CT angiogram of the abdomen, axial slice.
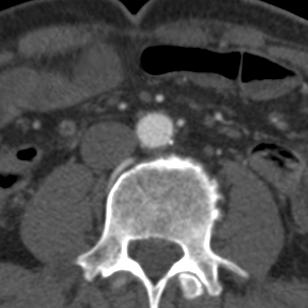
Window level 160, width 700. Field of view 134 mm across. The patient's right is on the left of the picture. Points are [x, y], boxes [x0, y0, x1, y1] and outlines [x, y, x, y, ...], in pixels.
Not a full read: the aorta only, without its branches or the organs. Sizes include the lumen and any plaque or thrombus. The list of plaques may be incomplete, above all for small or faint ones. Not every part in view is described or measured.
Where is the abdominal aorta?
[138, 114, 171, 147].
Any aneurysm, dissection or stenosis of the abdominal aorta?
Not aneurysmal, dissected or narrowed.
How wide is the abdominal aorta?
About 15 mm across.
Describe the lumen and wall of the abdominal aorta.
Patent lumen: about 310 HU.